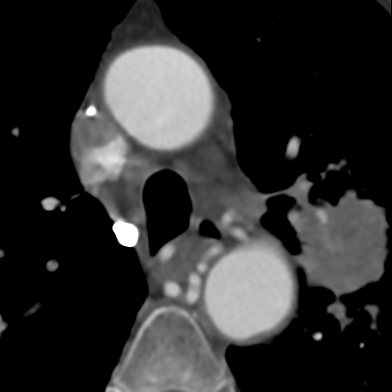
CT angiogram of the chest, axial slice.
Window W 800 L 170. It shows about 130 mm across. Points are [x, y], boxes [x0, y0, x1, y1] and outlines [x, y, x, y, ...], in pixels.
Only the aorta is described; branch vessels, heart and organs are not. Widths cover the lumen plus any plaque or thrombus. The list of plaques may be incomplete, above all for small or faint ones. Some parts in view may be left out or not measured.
FINDINGS
Ascending aorta outline [135, 45, 169, 45, 181, 49, 202, 66, 210, 80, 214, 94, 210, 122, 191, 143, 179, 149, 159, 151, 139, 143, 114, 120, 104, 104, 102, 84, 108, 66, 121, 51]: borderline in width, below aneurysm size; no dissection or stenosis, about 36 mm across.
Descending thoracic aorta outline [254, 240, 269, 244, 284, 257, 292, 275, 294, 300, 290, 312, 274, 330, 248, 340, 233, 340, 221, 334, 203, 312, 203, 283, 207, 271, 224, 254]: mildly dilated, measuring 34 by 30 mm.
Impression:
Borderline calibre of the ascending aorta. Mild dilatation of the descending thoracic aorta.